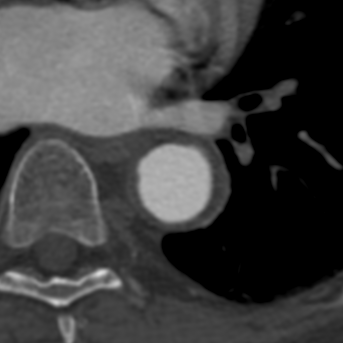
Transverse CT angiography image through the chest.
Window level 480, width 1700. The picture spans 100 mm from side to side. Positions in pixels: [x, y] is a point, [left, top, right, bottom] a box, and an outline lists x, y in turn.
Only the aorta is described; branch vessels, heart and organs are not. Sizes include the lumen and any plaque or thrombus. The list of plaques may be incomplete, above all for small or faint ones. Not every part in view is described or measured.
FINDINGS
Descending thoracic aorta [129, 144, 222, 223]: single lumen, without aneurysm or stenosis, 28 x 23 mm. Lumen: outline [161, 144, 197, 146, 211, 165, 211, 197, 190, 221, 164, 223, 150, 214, 138, 197, 136, 165, 143, 155]. Non-calcified wall material: [133, 178], on the right side; [217, 183], on the left side.
Summary:
No aneurysm, dissection or stenosis here. Non-calcified plaque or thrombus.